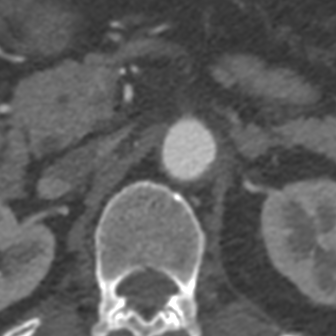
Axial CT angiogram image of the abdomen.
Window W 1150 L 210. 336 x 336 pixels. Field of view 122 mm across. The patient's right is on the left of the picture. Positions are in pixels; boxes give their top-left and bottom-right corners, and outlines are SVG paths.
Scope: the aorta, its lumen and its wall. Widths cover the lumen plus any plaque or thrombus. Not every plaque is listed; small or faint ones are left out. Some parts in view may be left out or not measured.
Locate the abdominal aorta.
x1=163 y1=120 x2=221 y2=182.
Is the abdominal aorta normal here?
No aneurysm, dissection or stenosis.
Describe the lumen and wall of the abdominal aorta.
Contrast-filled lumen: near 450 HU. Non-calcified plaque or thrombus: (x=213, y=166), along the left posterior wall.
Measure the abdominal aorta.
Measuring 23 by 21 mm.